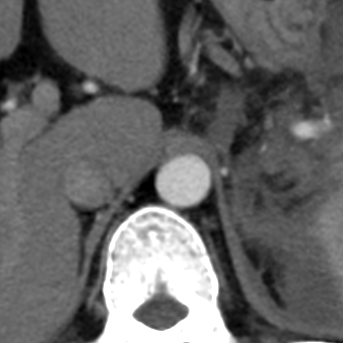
Axial CT angiography image of the aorta.
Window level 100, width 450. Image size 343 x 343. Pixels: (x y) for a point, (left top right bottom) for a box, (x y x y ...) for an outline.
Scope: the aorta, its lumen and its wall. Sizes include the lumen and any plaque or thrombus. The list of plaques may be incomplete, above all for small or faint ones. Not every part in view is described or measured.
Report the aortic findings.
[{"segment": "aorta", "location": "(158 157 207 204)", "finding": "single lumen, without aneurysm or stenosis", "patent lumen": "about 210 HU"}]